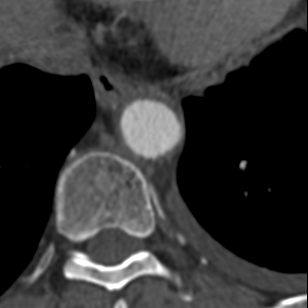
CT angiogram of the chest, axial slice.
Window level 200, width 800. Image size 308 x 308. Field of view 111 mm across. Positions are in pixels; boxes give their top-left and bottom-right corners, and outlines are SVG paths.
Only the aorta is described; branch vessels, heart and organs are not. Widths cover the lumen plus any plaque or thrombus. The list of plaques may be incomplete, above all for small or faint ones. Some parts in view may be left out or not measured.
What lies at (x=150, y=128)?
Lumen of the descending aorta.
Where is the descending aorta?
x1=121 y1=100 x2=179 y2=156.
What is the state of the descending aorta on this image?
Single lumen, without aneurysm or stenosis.
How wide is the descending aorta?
22 x 20 mm.
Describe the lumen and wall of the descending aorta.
Lumen: near 350 HU.